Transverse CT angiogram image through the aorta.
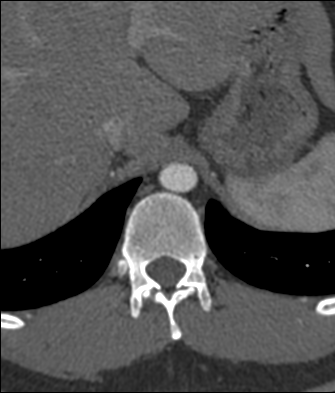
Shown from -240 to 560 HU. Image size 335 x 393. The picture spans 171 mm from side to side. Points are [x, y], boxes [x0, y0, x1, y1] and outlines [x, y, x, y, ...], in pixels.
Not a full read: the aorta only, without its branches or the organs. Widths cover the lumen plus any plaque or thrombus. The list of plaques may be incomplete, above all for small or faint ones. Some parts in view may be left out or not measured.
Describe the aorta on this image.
Aorta: [161, 165, 194, 190]
- finding: unremarkable
- size: about 13 mm wide, cut at a slant